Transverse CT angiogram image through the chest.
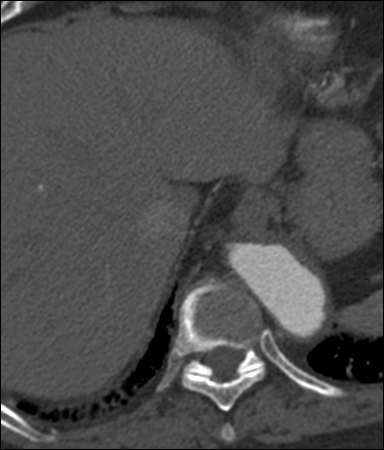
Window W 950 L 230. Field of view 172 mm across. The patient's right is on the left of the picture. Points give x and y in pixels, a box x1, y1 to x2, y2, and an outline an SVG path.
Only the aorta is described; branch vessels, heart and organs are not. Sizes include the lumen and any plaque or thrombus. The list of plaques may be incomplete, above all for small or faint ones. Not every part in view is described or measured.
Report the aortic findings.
Descending thoracic aorta x1=222 y1=230 x2=332 y2=339: no aneurysm, dissection or stenosis, seen along its length, about 30 mm in width. Lumen: outline M230 243L279 244L294 255L302 266L316 275L324 291V319L321 326L307 336H295L284 329L228 263Z, near 360 HU. Non-calcified wall material: (x=225, y=251); (x=253, y=237); (x=328, y=309).